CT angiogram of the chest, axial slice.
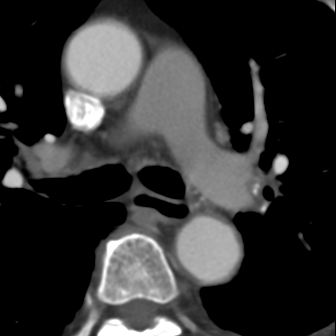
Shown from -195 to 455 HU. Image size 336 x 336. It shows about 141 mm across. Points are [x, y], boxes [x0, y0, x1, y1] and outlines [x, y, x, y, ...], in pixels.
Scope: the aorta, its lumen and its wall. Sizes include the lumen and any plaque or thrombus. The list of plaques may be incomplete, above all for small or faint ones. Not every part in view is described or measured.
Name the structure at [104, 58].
Patent lumen of the ascending aorta.
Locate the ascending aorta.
[67, 23, 140, 94].
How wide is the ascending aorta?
Diameter about 31 mm.
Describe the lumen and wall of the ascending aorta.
Patent lumen: near 270 HU.
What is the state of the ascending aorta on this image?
Not aneurysmal, dissected or narrowed.
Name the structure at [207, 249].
Patent lumen of the descending aorta.
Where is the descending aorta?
[177, 217, 237, 281].
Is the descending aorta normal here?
Single lumen, without aneurysm or stenosis.
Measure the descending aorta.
Diameter about 26 mm.
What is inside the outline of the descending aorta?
Patent lumen: about 240 HU.